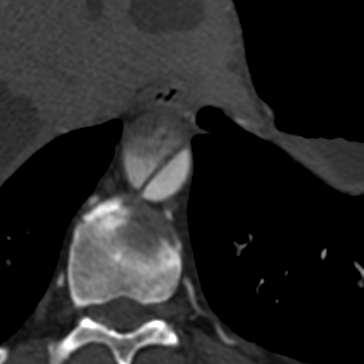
Axial CT angiography image of the chest.
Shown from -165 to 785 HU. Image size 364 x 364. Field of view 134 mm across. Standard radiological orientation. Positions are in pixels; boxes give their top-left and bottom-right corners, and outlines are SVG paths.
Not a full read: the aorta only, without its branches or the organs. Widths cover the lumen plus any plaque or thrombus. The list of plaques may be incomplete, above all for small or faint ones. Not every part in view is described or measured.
FINDINGS
Descending aorta x1=125 y1=119 x2=189 y2=200: dissection, with two lumens, 30 x 24 mm. True lumen: outline M183 150H187L189 155V165L180 187L161 200L147 198L143 192L148 185Z, along the left posterior wall, about 430 HU. False lumen: outline M161 145L166 147V153L136 187L128 177L127 155L138 154L143 159Z, on the right posterior side, about 320 HU.
IMPRESSION
Dissection of the descending aorta.